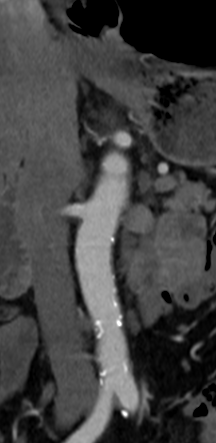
Coronal CT angiogram reformat of the abdominal aorta.
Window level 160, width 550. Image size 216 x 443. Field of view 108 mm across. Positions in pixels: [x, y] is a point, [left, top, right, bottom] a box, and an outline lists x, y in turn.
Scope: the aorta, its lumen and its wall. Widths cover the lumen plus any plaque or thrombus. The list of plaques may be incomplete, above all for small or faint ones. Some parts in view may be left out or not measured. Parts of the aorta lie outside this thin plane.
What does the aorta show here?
Abdominal aorta outline [108, 153, 122, 153, 126, 163, 126, 202, 118, 213, 110, 262, 115, 273, 113, 283, 122, 306, 120, 329, 124, 333, 126, 357, 138, 397, 99, 397, 100, 370, 96, 356, 100, 340, 91, 316, 87, 314, 73, 254, 79, 216, 101, 182, 105, 172, 102, 163]: single lumen, without aneurysm or stenosis, greatest width here about 18 mm. Calcified plaque: [98, 322]; [104, 373]; [112, 239]; [115, 304]; [119, 323].